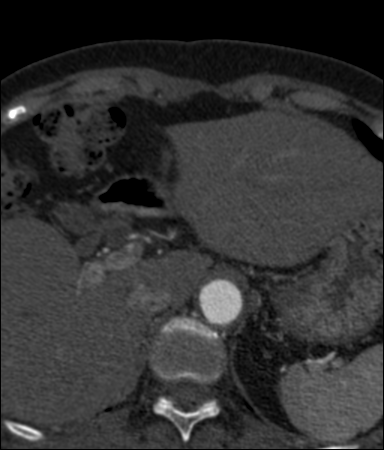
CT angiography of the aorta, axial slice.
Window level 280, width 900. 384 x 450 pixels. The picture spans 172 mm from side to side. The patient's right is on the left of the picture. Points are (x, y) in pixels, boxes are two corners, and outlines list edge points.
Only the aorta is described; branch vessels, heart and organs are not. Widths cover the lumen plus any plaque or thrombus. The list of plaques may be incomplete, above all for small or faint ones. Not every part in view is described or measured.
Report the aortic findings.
Aorta outline (211, 281) (230, 282) (239, 291) (240, 310) (228, 323) (212, 323) (197, 311) (197, 294): not aneurysmal, dissected or narrowed, measuring 21 by 19 mm. Patent lumen: near 440 HU.